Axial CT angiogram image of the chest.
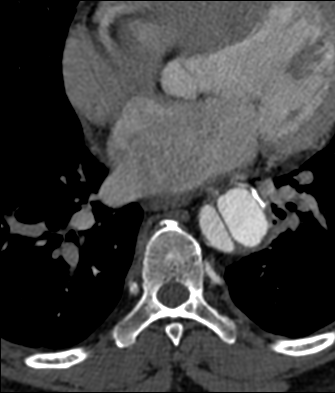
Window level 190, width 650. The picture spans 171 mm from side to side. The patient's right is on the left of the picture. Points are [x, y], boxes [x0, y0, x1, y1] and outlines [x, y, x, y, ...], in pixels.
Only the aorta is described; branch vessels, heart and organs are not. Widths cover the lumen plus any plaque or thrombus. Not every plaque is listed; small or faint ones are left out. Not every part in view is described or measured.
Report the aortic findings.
Descending aorta [199, 186, 270, 252]: dissection, about 35 mm across. True lumen: outline [205, 204, 209, 205, 240, 241, 239, 243, 235, 240, 233, 242, 235, 248, 231, 252, 224, 252, 206, 243, 207, 240, 199, 225, 199, 212], along the right posterior wall. False lumen: outline [235, 186, 246, 186, 265, 209, 266, 219, 270, 221, 270, 227, 266, 234, 255, 247, 245, 247, 220, 219, 221, 215, 217, 210, 217, 196], on the left anterior side, about 370 HU.